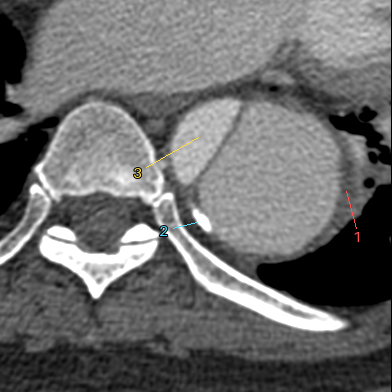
Axial CT angiography image of the chest.
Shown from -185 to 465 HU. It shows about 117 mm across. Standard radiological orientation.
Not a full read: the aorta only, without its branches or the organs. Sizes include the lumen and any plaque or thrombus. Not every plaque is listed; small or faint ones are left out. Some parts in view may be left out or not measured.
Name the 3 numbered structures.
1. Non-calcified wall material in the descending aorta.
2. Calcified plaque in the descending aorta.
3. True lumen of the descending aorta.
Aneurysm with dissection of the descending aorta. Calcified plaque.